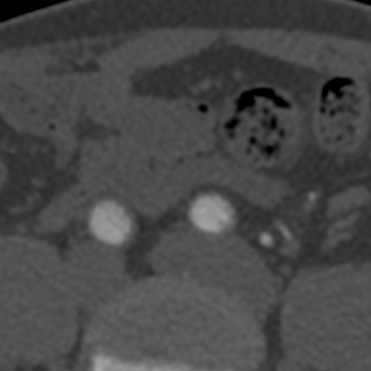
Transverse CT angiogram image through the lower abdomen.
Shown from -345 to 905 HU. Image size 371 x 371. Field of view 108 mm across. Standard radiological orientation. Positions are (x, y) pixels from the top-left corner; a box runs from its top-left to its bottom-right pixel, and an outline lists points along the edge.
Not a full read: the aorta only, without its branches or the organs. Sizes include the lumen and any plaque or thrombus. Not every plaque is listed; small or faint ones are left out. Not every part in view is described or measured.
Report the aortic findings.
Right iliac artery: outline (101, 202) (113, 202) (129, 218) (129, 231) (119, 243) (106, 243) (91, 230) (91, 212)
- finding: no aneurysm, dissection or stenosis
- size: about 11 mm wide, cut at a slant
Left iliac artery: outline (205, 195) (216, 195) (231, 210) (231, 221) (221, 231) (204, 231) (193, 222) (193, 205)
- finding: no aneurysm, dissection or stenosis
- size: 12 x 11 mm